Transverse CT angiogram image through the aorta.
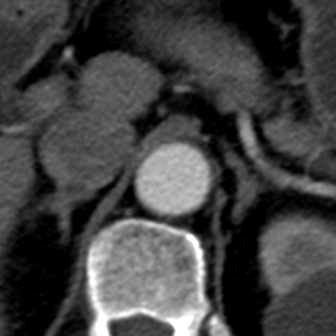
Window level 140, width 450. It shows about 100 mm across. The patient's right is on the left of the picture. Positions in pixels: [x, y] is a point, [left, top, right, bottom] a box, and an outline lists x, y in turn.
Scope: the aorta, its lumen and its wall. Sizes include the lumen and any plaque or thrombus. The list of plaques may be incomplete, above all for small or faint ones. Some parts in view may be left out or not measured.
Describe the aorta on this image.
Aorta [139, 146, 207, 212]: normal, diameter about 20 mm.